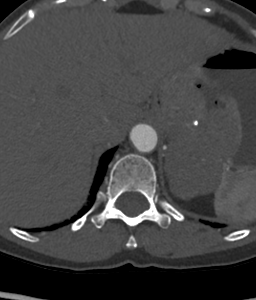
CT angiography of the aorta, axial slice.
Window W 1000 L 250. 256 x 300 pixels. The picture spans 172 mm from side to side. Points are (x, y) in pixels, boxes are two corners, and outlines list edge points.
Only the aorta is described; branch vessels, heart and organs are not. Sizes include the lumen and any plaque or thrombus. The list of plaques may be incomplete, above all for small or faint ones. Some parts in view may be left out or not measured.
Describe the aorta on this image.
Aorta: outline (138, 124) (150, 126) (158, 136) (155, 146) (146, 152) (138, 152) (130, 144) (130, 133)
- finding: not aneurysmal, dissected or narrowed
- size: 20 x 19 mm